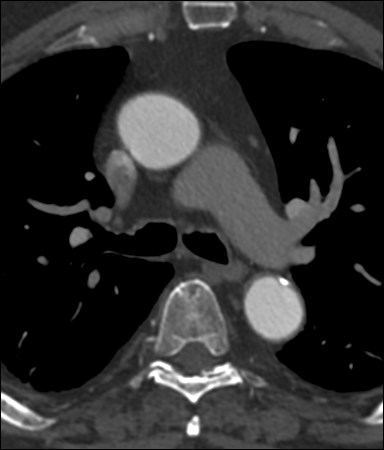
CT angiogram of the chest, axial slice.
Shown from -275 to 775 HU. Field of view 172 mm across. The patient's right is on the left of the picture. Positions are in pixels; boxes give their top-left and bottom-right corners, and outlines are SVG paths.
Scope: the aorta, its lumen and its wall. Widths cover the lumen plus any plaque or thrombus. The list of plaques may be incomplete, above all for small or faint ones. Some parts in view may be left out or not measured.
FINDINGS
Ascending aorta x1=122 y1=96 x2=197 y2=165: single lumen, without aneurysm or stenosis, diameter about 33 mm.
Descending aorta x1=246 y1=279 x2=300 y2=336: single lumen, without aneurysm or stenosis, measuring 27 by 24 mm. Calcified plaque: (x=283, y=281), along the left anterior wall.
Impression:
No aneurysm, dissection or stenosis here. Calcified plaque.